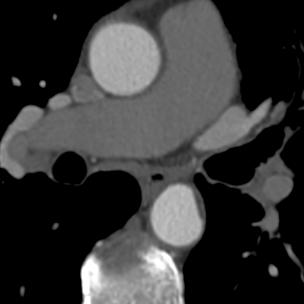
Transverse CT angiography image through the chest.
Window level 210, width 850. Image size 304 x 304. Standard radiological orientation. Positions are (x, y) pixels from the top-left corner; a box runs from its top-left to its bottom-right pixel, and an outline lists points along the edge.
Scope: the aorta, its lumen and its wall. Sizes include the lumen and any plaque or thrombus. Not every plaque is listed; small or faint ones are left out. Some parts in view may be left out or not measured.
Aorta:
Proximal ascending aorta outline (120, 24) (141, 29) (155, 45) (153, 75) (148, 78) (148, 83) (131, 90) (106, 88) (96, 78) (92, 67) (92, 47) (101, 31): not aneurysmal, dissected or narrowed. Lumen: about 350 HU.
Descending aorta outline (175, 185) (182, 185) (192, 193) (199, 218) (199, 232) (185, 239) (163, 239) (154, 228) (151, 214) (163, 192): no aneurysm, dissection or stenosis.
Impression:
No aneurysm, dissection or stenosis here.